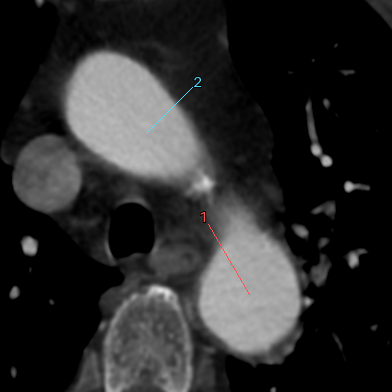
Transverse CT angiogram image through the chest.
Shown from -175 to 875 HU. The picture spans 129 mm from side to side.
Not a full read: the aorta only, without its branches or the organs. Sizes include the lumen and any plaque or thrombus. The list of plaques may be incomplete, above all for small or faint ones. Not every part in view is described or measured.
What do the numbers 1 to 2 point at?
1. Contrast-filled lumen of the descending thoracic aorta.
2. Contrast-filled lumen of the ascending aorta.
Mild dilatation of the descending thoracic aorta.